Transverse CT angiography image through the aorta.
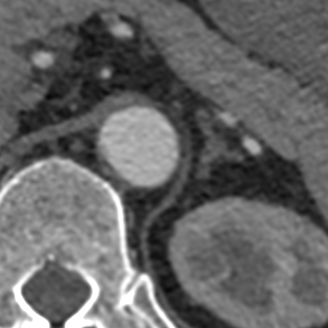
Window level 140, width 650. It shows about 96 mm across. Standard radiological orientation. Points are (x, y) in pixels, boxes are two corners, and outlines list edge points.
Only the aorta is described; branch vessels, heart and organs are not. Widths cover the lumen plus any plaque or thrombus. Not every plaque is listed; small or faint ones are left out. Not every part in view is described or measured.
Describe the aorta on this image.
Aorta outline (133, 107) (156, 112) (172, 128) (175, 140) (175, 161) (152, 184) (119, 180) (109, 175) (97, 158) (97, 145) (107, 121): not aneurysmal, dissected or narrowed, about 23 mm across. Non-calcified plaque or thrombus: (104, 160), along the right posterior wall, near 70 HU.